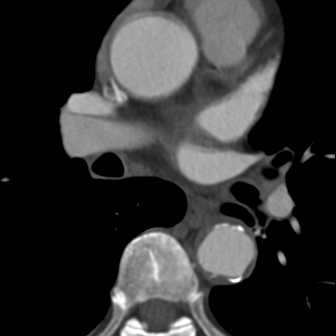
CT angiogram of the chest, axial slice.
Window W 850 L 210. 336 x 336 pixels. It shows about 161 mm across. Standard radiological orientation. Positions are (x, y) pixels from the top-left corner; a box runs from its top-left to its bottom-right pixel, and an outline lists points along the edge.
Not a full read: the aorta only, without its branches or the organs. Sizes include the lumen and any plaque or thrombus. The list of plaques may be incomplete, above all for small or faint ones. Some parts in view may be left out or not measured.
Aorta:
Proximal ascending aorta (110, 14)-(196, 96): mild dilatation, diameter about 40 mm.
Descending aorta (194, 217)-(257, 282): mild dilatation, about 31 mm across. Lumen: (226, 252), about 320 HU. Non-calcified wall material: (205, 231), on the right anterior side; (222, 278), on the posterior side; (249, 267), on the left posterior side. Wall calcification: (236, 280), on the posterior side; (240, 228), on the anterior side.
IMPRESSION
Mild dilatation of the proximal ascending aorta and descending aorta. Calcified plaque and non-calcified plaque or thrombus.